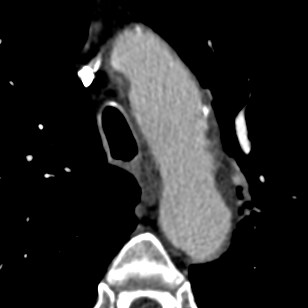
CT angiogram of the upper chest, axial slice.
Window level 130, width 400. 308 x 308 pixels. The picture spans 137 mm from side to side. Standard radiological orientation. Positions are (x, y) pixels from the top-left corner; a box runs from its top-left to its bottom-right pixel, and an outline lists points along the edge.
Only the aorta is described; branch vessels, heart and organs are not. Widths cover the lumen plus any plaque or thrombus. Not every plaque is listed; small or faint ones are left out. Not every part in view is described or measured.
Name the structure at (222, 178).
Non-calcified wall material in the aortic arch.
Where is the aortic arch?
Outline (135, 26) (155, 34) (188, 70) (211, 106) (223, 140) (220, 154) (229, 167) (235, 214) (227, 245) (210, 260) (192, 260) (163, 232) (162, 176) (131, 114) (127, 87) (110, 70) (113, 42).
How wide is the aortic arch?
Seen along its length, about 32 mm in width.
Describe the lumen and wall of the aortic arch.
Contrast-filled lumen: near 180 HU. Non-calcified wall material: outline (209, 114) (214, 116) (215, 128) (223, 140) (218, 154) (210, 151) (212, 143) (206, 136); outline (215, 157) (224, 159) (229, 167) (229, 192) (235, 208) (234, 215) (231, 215) (215, 186). Wall calcification: (205, 110).
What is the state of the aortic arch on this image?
Single lumen, without aneurysm or stenosis.